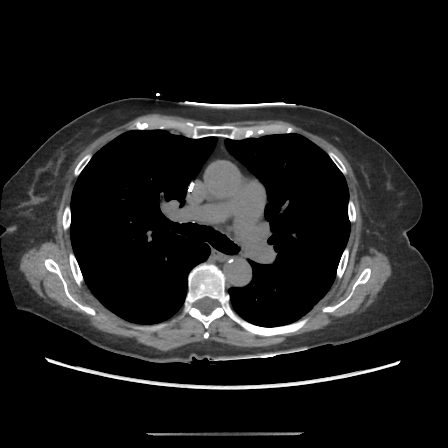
Axial CT image of the chest.
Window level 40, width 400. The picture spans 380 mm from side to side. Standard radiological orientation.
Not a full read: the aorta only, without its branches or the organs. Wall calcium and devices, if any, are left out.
The image passes through the ascending aorta and descending aorta.
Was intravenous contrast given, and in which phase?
This is an unenhanced scan. The aortic blood measures about 50 HU.
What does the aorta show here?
No aortic aneurysm.